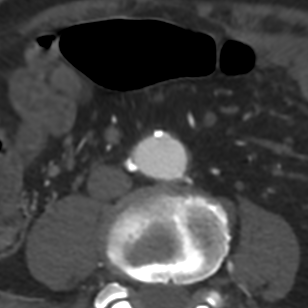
CT angiography of the abdomen, axial slice.
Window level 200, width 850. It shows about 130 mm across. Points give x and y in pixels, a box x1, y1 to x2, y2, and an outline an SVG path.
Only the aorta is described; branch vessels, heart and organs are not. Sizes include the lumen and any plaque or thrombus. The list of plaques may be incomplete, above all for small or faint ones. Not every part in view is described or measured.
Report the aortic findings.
Abdominal aorta x1=126 y1=133 x2=187 y2=180: no aneurysm, dissection or stenosis, about 20 mm wide, cut at a slant. Contrast-filled lumen: about 360 HU. Calcified plaque: (x=131, y=166), along the right wall.